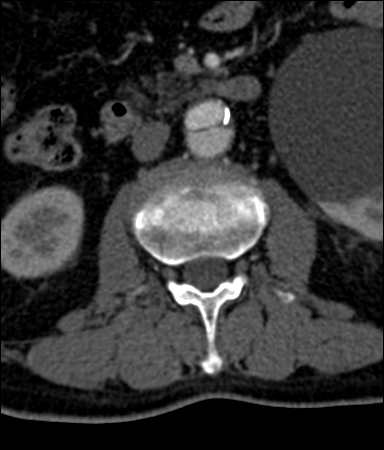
Transverse CT angiography image through the abdomen.
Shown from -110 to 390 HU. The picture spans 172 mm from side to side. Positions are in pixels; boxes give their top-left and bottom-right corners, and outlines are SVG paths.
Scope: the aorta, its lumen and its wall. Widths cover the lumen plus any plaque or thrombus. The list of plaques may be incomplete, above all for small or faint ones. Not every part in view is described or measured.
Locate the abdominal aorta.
x1=186 y1=102 x2=233 y2=156.
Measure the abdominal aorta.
26 x 21 mm.
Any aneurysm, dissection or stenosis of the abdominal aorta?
Dissected, with a true and a false lumen.
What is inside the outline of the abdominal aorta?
True lumen: (x=206, y=115), along the anterior wall. False lumen: outline M210 128L230 131L227 143L213 155H200L189 144V132H207Z, on the posterior side, near 170 HU. Wall calcification: (x=227, y=116), on the left anterior side.